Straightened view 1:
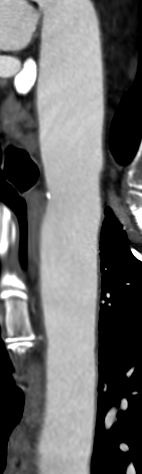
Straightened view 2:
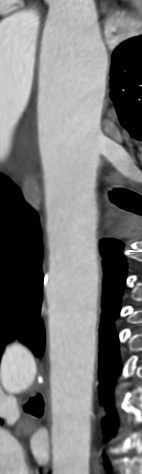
Straightened (curved planar) CT angiogram reformats of the aorta in two planes at right angles.
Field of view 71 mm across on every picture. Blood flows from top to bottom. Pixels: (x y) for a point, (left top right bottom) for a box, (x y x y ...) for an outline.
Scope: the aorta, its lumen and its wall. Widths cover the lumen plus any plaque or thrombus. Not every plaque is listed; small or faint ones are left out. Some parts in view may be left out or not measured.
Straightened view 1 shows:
Aorta from the ascending part to the descending thoracic part: (36 0 103 473)
- finding: no aneurysm, dissection or stenosis
- size: up to about 32 mm wide on this picture
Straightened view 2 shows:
Aorta from the ascending part to the descending thoracic part: (37 0 112 473)
- finding: not aneurysmal, dissected or narrowed
- size: greatest width here about 34 mm
- wall calcification: (46 279)
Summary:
No aneurysm, dissection or stenosis here. Atherosclerosis, with calcified plaque.